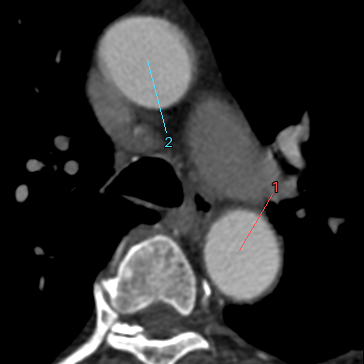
Axial CT angiogram image of the chest.
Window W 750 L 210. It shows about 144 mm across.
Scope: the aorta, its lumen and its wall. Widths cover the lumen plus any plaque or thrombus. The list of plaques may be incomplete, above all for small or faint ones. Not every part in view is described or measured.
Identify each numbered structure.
1. Patent lumen of the descending thoracic aorta.
2. Patent lumen of the ascending aorta.
Borderline calibre of the ascending aorta. Mild dilatation of the descending thoracic aorta.